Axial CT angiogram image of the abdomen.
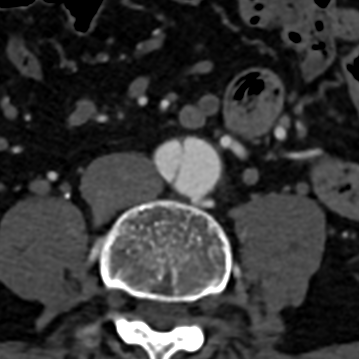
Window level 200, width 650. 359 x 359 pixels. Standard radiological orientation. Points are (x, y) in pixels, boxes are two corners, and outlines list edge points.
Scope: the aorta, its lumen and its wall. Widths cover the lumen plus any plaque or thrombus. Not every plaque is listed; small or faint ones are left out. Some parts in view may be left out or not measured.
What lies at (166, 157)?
True lumen of the abdominal aorta.
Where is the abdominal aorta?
(152, 137)-(218, 200).
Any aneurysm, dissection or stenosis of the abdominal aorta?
Dissection.
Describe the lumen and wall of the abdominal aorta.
True lumen: outline (171, 139) (181, 141) (181, 151) (174, 177) (167, 182) (159, 174) (152, 158) (154, 152), on the right side. False lumen: outline (186, 137) (208, 141) (213, 149) (217, 182) (197, 200) (185, 196) (173, 186) (182, 142), on the left side, near 310 HU.